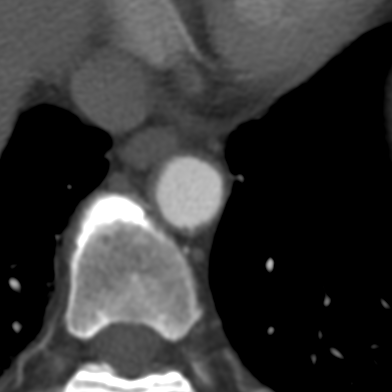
CT angiography of the chest, axial slice.
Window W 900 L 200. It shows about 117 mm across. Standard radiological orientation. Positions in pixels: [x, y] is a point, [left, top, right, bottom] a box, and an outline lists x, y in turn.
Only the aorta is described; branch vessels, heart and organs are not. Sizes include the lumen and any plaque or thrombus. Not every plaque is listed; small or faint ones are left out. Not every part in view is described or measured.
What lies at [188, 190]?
Contrast-filled lumen of the descending thoracic aorta.
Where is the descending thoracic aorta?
Outline [180, 150, 209, 154, 226, 177, 222, 213, 198, 230, 181, 230, 165, 223, 149, 200, 153, 171].
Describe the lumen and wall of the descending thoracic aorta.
Contrast-filled lumen: outline [178, 157, 207, 163, 222, 180, 217, 209, 207, 212, 205, 221, 193, 228, 178, 227, 168, 221, 155, 197, 164, 169], about 390 HU. Non-calcified wall material: [155, 177], on the right side; outline [181, 150, 205, 152, 223, 170, 218, 173, 199, 158, 181, 156], along the left anterior wall.
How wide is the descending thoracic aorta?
About 24 mm across.
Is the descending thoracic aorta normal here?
No aneurysm, dissection or stenosis.